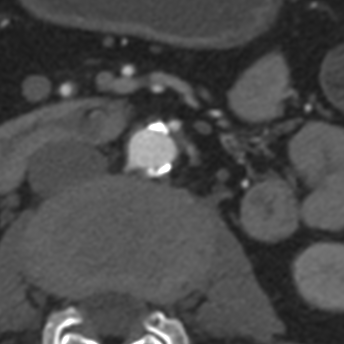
CT angiography of the abdomen, axial slice.
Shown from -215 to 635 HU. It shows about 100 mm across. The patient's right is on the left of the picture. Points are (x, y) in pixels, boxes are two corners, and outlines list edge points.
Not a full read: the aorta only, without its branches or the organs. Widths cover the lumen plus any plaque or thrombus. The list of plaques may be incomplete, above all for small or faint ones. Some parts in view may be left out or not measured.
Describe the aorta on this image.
Abdominal aorta: (130, 123)-(173, 177)
- finding: not aneurysmal, dissected or narrowed
- size: 16 x 13 mm
- patent lumen: outline (141, 131) (145, 137) (159, 132) (171, 139) (171, 160) (154, 168) (135, 165) (130, 160) (130, 142), near 370 HU
- wall calcification: (158, 126), along the anterior wall; (166, 168), along the posterior wall